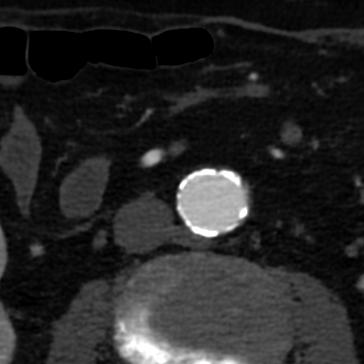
Transverse CT image through the abdomen.
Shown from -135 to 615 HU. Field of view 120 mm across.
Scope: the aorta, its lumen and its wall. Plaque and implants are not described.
The image passes through the abdominal aorta.
Contrast-enhanced, arterial phase. The aortic blood measures about 380 HU.